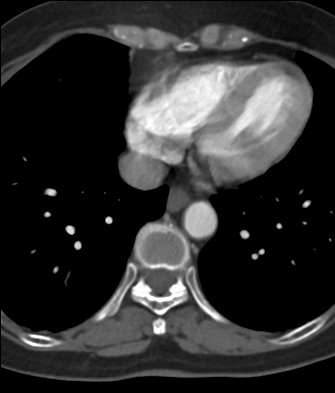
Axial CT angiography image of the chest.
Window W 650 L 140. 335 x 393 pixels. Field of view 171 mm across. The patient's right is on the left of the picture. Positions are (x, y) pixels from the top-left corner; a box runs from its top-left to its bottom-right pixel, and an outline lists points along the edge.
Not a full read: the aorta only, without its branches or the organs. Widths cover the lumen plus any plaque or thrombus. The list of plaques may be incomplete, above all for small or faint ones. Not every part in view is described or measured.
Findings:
Descending thoracic aorta outline (198, 202) (206, 203) (215, 215) (214, 229) (201, 237) (193, 236) (185, 228) (185, 213) (192, 204): normal, measuring 18 by 16 mm. Contrast-filled lumen: about 300 HU.
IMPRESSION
Normal aorta here.